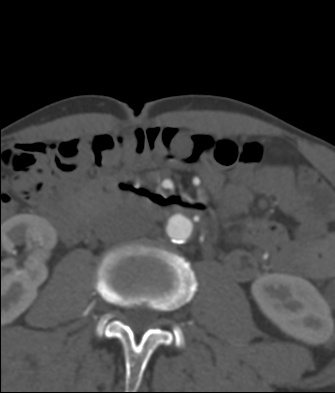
Axial CT angiography image of the abdomen.
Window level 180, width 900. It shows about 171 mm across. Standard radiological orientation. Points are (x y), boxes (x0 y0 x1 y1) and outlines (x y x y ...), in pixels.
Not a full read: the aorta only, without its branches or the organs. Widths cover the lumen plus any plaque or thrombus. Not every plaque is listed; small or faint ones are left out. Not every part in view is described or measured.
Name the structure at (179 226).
Lumen of the abdominal aorta.
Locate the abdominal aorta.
Outline (176 215 184 216 190 221 189 235 182 243 173 243 168 238 169 220).
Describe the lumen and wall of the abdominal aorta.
Lumen: (179 226). Wall calcification: (180 241), along the posterior wall.
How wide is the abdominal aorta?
About 12 mm wide, cut at a slant.
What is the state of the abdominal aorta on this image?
No aneurysm, dissection or stenosis.